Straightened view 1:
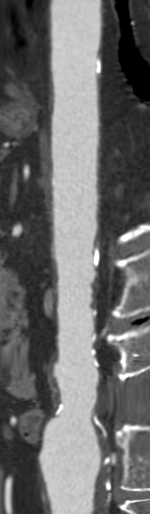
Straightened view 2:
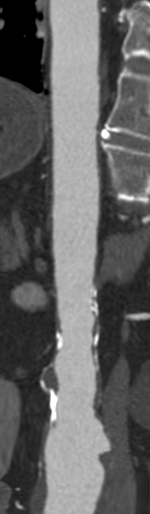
Straightened (curved planar) CT angiogram reformats of the aorta in two planes at right angles.
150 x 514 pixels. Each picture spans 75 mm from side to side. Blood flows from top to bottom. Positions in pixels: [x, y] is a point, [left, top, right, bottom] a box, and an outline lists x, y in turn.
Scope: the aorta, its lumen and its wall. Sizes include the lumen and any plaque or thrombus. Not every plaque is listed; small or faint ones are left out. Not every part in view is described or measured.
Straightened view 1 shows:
Aorta from the descending thoracic part to the abdominal part: [50, 0, 101, 352]
- finding: not aneurysmal, dissected or narrowed
- size: up to about 23 mm wide on this picture
- wall calcification: [96, 258]; [98, 69]
Abdominal aorta: [37, 349, 111, 513]
- finding: aneurysm
- size: up to about 34 mm wide on this picture
- lumen: [70, 458]
- non-calcified wall material: [55, 395]; [99, 499]; [103, 446]
- wall calcification: [61, 407]; [93, 352]; [107, 460]; [108, 486]
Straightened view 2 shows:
Aorta from the descending thoracic part to the abdominal part: [51, 0, 98, 352]
- finding: not aneurysmal, dissected or narrowed
- size: up to about 22 mm wide on this picture
- wall calcification: [60, 344]; [96, 338]
Abdominal aorta: [30, 346, 112, 513]
- finding: aneurysm
- size: up to about 32 mm wide on this picture
- lumen: [74, 468]
- non-calcified wall material: [40, 499]; [50, 378]
- wall calcification: [53, 401]; [59, 346]
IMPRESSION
Aneurysm of the abdominal aorta. Calcified plaque and non-calcified plaque or thrombus.